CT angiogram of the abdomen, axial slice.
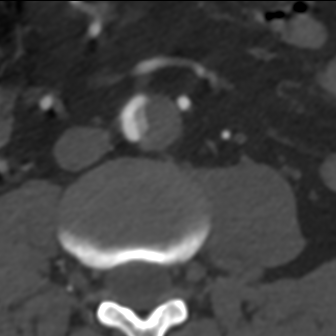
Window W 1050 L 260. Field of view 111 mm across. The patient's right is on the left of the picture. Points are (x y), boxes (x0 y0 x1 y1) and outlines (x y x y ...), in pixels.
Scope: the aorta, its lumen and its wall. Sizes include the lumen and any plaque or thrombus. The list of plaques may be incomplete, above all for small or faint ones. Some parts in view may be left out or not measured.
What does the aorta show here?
Abdominal aorta outline (137 95 165 97 178 110 180 129 166 147 141 147 124 132 122 110): dissection, with two lumens, about 19 mm across. True lumen: outline (137 95 146 98 136 112 144 117 144 126 131 139 122 128 122 110), on the right side. False lumen: (162 122), on the left side, near 60 HU.